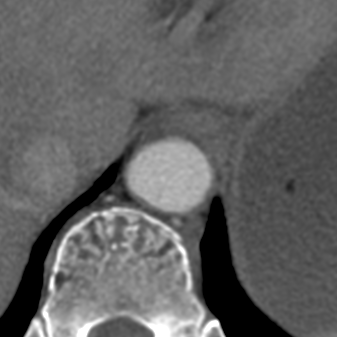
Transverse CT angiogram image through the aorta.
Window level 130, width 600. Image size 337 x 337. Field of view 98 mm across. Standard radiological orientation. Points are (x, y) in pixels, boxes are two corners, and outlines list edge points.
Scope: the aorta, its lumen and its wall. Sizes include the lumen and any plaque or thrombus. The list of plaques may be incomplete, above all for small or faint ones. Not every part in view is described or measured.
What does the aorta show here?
Aorta: (126, 138)-(210, 213)
- finding: single lumen, without aneurysm or stenosis
- size: diameter about 23 mm
- lumen: about 240 HU